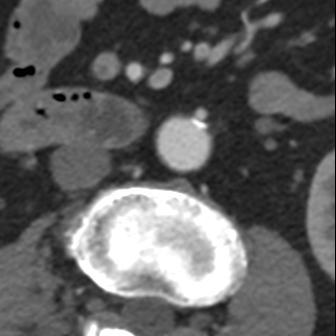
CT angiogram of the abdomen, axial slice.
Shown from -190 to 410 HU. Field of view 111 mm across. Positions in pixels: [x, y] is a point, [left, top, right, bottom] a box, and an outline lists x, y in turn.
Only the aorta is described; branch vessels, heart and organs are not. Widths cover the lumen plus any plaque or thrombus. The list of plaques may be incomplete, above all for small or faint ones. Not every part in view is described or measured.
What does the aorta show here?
[{"segment": "abdominal aorta", "location": "outline [171, 118, 200, 118, 209, 125, 209, 152, 197, 168, 176, 170, 158, 152, 158, 133]", "finding": "no aneurysm, dissection or stenosis", "size": "18 x 17 mm", "contrast-filled lumen": "about 240 HU", "calcified plaque": "[200, 125], along the left anterior wall"}]